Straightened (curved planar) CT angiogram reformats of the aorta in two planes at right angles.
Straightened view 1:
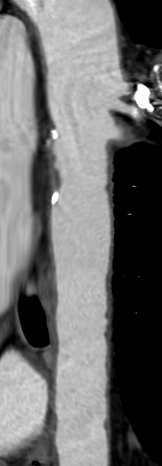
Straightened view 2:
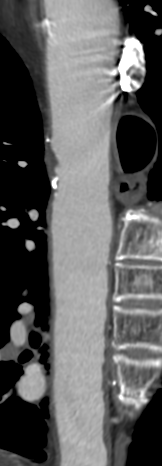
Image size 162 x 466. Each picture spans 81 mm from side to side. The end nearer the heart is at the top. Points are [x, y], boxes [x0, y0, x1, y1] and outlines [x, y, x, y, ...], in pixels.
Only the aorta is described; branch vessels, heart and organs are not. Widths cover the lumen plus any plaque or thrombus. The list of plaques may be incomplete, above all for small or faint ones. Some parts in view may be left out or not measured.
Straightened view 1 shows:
Aorta from the ascending part to the descending thoracic part outline [47, 0, 115, 0, 119, 57, 133, 91, 125, 104, 139, 109, 134, 116, 120, 114, 121, 145, 112, 145, 109, 156, 109, 465, 52, 465, 49, 200, 56, 188, 53, 163, 48, 165, 51, 112, 43, 47, 25, 16]: mildly dilated, greatest width here about 40 mm. Non-calcified wall material: outline [52, 285, 55, 286, 57, 294, 54, 313, 51, 311, 50, 301]; outline [53, 328, 56, 329, 58, 337, 56, 356, 52, 353, 54, 341, 51, 330]; outline [109, 265, 112, 267, 110, 271, 112, 292, 110, 293, 111, 303, 107, 305, 105, 280]. Wall calcification: [54, 132]; [54, 198].
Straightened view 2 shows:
Aorta from the ascending part to the descending thoracic part [36, 0, 121, 465]: wider than usual in the arch and in the descending part, greatest width here about 38 mm. Non-calcified wall material: [57, 452]; [107, 396]. Wall calcification: [46, 22]; [48, 140]; [54, 185].
Conclusion:
Mild dilatation of the ascending aorta, aortic arch and descending aorta. Calcified plaque and non-calcified plaque or thrombus.